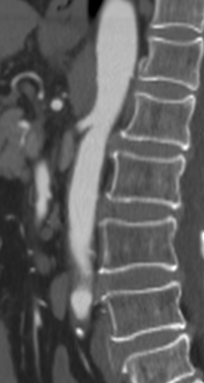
Sagittal CT angiography reformat of the abdominal aorta.
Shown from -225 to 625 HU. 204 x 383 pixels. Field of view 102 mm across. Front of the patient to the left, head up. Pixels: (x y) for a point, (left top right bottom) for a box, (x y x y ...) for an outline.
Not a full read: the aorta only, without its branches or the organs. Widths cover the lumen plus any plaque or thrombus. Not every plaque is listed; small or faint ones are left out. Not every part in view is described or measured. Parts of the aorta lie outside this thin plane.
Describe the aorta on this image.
Aorta from the descending thoracic part to the abdominal part outline (108 0 132 0 136 59 128 89 105 143 89 243 89 282 93 286 90 327 86 332 77 332 70 312 74 283 69 252 68 192 79 146 89 129 86 118 97 99 95 49 99 21): not aneurysmal, dissected or narrowed, up to about 20 mm wide on this picture. Non-calcified plaque or thrombus: (77 278); (79 323). Wall calcification: (79 331).